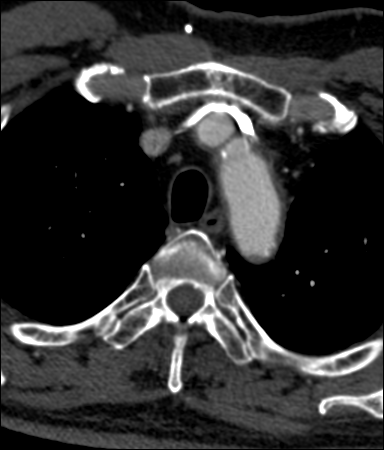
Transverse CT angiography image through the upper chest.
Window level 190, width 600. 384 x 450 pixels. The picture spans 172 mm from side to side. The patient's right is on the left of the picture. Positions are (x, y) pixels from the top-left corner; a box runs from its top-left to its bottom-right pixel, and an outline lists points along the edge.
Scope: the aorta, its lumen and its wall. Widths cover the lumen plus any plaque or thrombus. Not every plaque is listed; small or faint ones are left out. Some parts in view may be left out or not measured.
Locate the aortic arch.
(222, 140)-(278, 252).
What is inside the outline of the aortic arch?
Contrast-filled lumen: near 270 HU. Calcified plaque: (224, 154).
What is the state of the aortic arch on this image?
No aneurysm, dissection or stenosis.
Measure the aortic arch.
Cut lengthwise, about 20 mm wide.